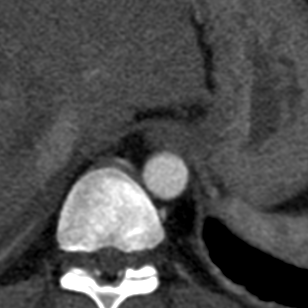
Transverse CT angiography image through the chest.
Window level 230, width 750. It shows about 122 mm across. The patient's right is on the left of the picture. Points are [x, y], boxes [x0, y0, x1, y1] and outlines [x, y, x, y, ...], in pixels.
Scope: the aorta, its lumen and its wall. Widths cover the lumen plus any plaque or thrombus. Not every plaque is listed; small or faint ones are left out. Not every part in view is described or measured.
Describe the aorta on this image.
Descending thoracic aorta [145, 154, 186, 197]: no aneurysm, dissection or stenosis, diameter about 17 mm. Contrast-filled lumen: near 370 HU.